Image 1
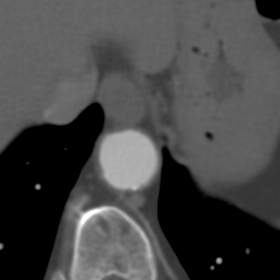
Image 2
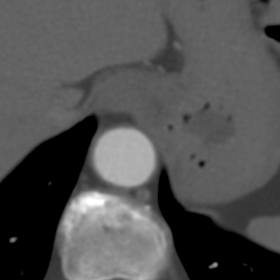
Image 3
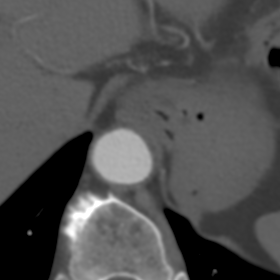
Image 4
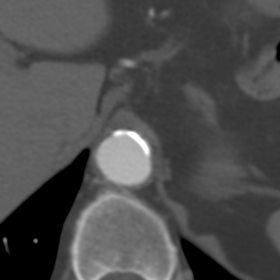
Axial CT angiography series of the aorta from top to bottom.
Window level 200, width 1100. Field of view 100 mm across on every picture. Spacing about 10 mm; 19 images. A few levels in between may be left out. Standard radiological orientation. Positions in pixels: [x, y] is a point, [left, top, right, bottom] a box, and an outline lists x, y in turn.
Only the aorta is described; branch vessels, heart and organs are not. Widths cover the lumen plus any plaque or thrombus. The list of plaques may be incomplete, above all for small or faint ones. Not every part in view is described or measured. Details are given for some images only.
Image 3. Descending thoracic aorta outline [111, 126, 127, 126, 138, 132, 153, 152, 151, 174, 134, 189, 123, 189, 105, 181, 88, 162, 92, 143]: no aneurysm, dissection or stenosis, about 23 mm across.
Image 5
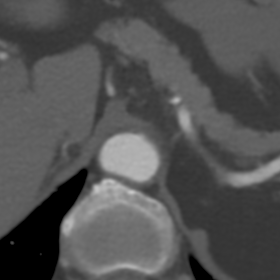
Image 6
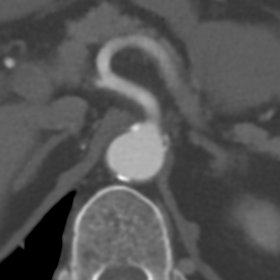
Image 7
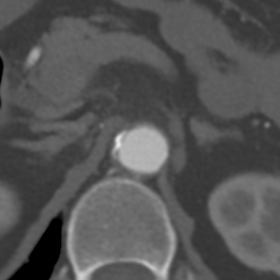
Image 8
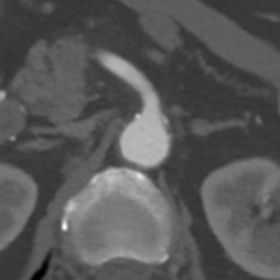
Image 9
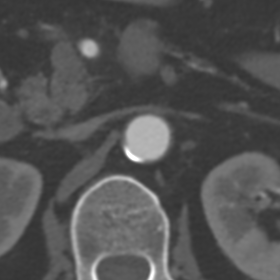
Image 8. Aorta outline [139, 109, 160, 111, 168, 121, 172, 136, 166, 159, 153, 168, 137, 168, 128, 164, 117, 149, 118, 132]: no aneurysm, dissection or stenosis, measuring 22 by 19 mm.
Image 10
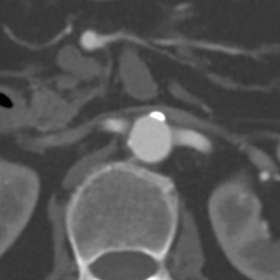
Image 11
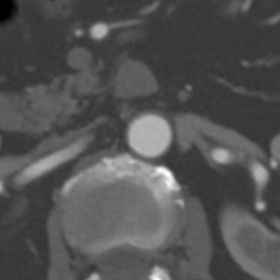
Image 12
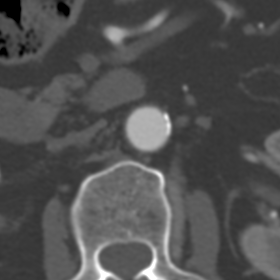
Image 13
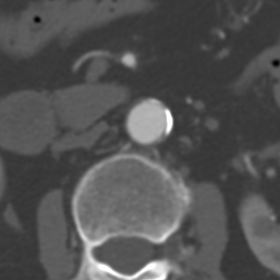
Image 11. Abdominal aorta outline [149, 109, 160, 109, 174, 125, 172, 149, 164, 157, 138, 157, 126, 143, 128, 119, 134, 113]: no aneurysm, dissection or stenosis, measuring 18 by 18 mm. Patent lumen: [150, 135].
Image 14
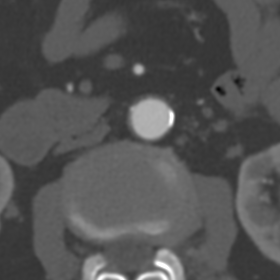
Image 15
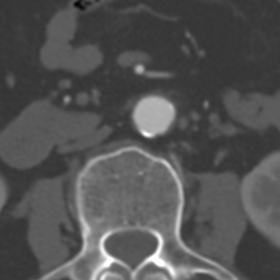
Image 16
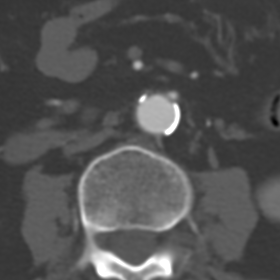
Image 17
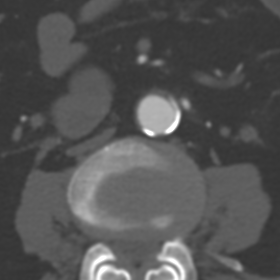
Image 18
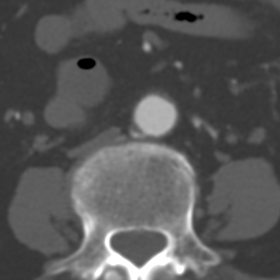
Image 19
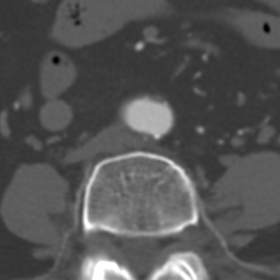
Image 17. Abdominal aorta outline [147, 90, 168, 92, 179, 100, 179, 127, 172, 134, 147, 134, 141, 128, 137, 119, 137, 100]: no aneurysm, dissection or stenosis, diameter about 16 mm. Patent lumen: [154, 112]. Calcified plaque: [149, 132], along the right posterior wall; [171, 128], along the left posterior wall.
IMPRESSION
No aneurysm, dissection or stenosis on these images. Atherosclerosis, with calcified plaque and non-calcified plaque or thrombus.